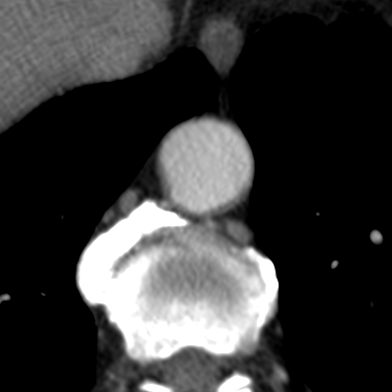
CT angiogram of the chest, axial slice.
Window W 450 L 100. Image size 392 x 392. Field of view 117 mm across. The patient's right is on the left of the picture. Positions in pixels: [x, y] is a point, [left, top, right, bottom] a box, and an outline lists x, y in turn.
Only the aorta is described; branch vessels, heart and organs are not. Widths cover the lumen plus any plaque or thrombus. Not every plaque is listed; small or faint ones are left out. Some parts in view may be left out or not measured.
FINDINGS
Descending aorta [161, 121, 250, 212]: not aneurysmal, dissected or narrowed, 28 x 27 mm.
Conclusion:
No aneurysm, dissection or stenosis here.